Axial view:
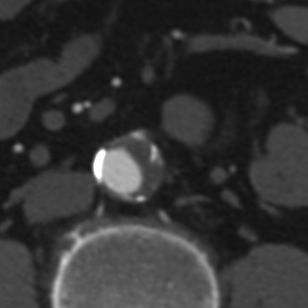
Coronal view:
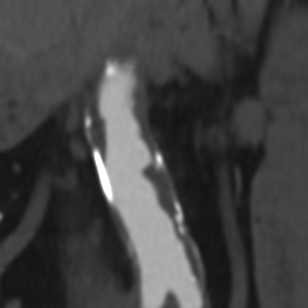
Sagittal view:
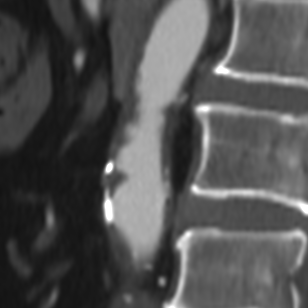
CT angiography close-ups of the aorta: axial, coronal and sagittal.
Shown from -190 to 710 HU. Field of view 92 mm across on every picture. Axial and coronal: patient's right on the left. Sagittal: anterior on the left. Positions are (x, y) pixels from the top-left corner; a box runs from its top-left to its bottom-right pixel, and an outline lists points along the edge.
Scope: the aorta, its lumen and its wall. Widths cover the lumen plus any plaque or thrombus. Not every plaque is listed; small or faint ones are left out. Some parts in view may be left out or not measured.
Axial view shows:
Abdominal aorta (94, 131)-(162, 199): narrowed lumen (stenosis), 21 x 20 mm. Contrast-filled lumen: (122, 173), on the right posterior side, 35% of the cross-section, about 410 HU. Non-calcified plaque or thrombus: (149, 169), on the left side. Calcified plaque: (98, 162), along the right wall.
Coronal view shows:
Abdominal aorta (88, 60)-(145, 113): single lumen, without aneurysm or stenosis, only partly in this plane. Contrast-filled lumen: (116, 88). Non-calcified plaque or thrombus: (139, 105). Calcified plaque: (110, 68).
Abdominal aorta (86, 110)-(170, 184): narrowed lumen (stenosis), greatest width here about 18 mm. Contrast-filled lumen: (126, 154). Non-calcified plaque or thrombus: (100, 141); (158, 176). Calcified plaque: (104, 180); (159, 159).
Abdominal aorta (102, 185)-(205, 307): no aneurysm, dissection or stenosis, up to about 20 mm wide on this picture. Contrast-filled lumen: (158, 251). Non-calcified plaque or thrombus: (166, 196). Calcified plaque: (105, 185).
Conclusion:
Stenosis of the abdominal aorta. Calcified and non-calcified wall material.